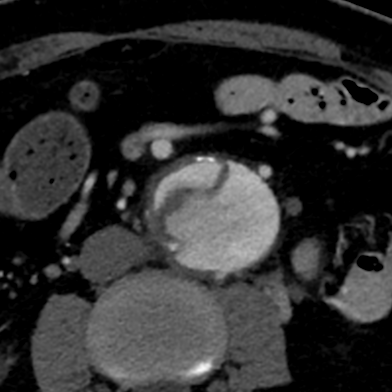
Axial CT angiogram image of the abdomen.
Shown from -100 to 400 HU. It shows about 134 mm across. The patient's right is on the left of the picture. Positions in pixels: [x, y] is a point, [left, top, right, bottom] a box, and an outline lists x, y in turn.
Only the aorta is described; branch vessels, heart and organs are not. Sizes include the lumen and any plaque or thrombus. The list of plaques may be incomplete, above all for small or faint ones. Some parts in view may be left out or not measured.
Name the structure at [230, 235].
False lumen of the abdominal aorta.
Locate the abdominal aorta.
[154, 155, 277, 272].
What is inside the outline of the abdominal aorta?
True lumen: [170, 185], on the right anterior side, near 190 HU. False lumen: [230, 235], on the left posterior side, about 190 HU.
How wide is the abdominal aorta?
Measuring 42 by 38 mm.
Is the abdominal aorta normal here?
Dissected, with a true and a false lumen.